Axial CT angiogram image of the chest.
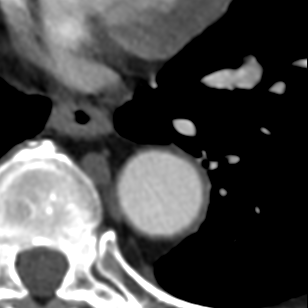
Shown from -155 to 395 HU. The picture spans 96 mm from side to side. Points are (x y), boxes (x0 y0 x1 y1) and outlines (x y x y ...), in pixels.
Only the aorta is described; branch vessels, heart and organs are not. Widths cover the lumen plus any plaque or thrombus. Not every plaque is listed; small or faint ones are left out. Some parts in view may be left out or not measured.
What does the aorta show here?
[{"segment": "descending thoracic aorta", "location": "outline (146 152 180 152 206 178 206 205 180 231 147 233 121 207 119 183 123 172 139 154)", "finding": "no aneurysm, dissection or stenosis", "size": "measuring 28 by 26 mm"}]